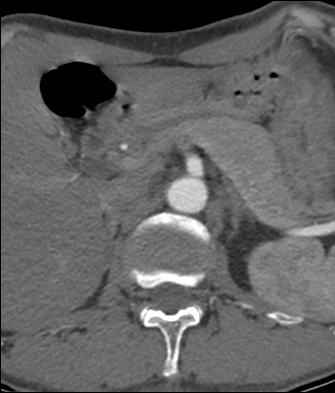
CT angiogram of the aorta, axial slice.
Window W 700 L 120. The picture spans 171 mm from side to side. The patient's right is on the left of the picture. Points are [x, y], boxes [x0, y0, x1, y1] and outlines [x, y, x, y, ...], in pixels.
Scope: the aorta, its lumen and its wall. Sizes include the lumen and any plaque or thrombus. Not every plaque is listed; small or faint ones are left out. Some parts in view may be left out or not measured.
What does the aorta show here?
Aorta [166, 172, 207, 213]: no aneurysm, dissection or stenosis, diameter about 21 mm.